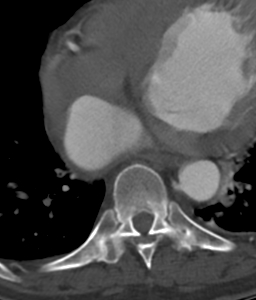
Axial CT angiogram image of the chest.
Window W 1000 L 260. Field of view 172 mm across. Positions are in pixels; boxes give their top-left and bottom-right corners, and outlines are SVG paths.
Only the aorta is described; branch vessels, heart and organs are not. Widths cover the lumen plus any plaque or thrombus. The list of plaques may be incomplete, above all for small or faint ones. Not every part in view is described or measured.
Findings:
Descending thoracic aorta x1=181 y1=162 x2=218 y2=199: not aneurysmal, dissected or narrowed, diameter about 25 mm. Patent lumen: about 400 HU.
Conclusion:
No aneurysm, dissection or stenosis here.